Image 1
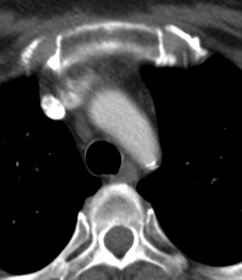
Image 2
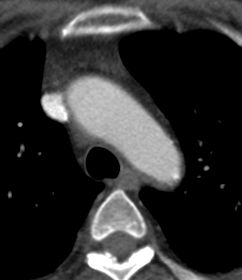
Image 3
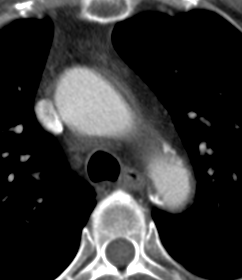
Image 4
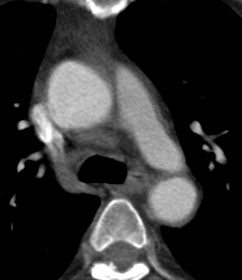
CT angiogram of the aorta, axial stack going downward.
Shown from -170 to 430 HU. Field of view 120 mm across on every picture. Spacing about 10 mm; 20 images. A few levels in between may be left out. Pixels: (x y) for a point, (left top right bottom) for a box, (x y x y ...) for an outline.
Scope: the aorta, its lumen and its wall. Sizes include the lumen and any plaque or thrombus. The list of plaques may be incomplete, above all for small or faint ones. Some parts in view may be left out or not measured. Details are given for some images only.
Image 1. Aortic arch outline (104 91 121 94 138 109 140 116 147 122 154 139 155 154 158 156 158 162 154 167 145 166 116 136 106 131 91 116 91 101): single lumen, without aneurysm or stenosis, cut lengthwise, about 18 mm wide. Wall calcification: (153 163).
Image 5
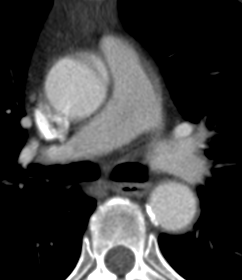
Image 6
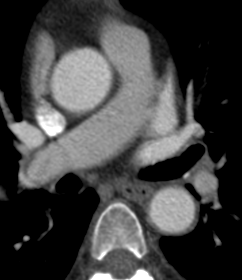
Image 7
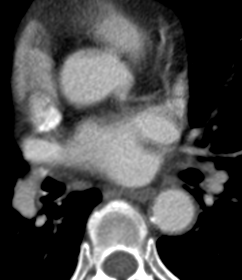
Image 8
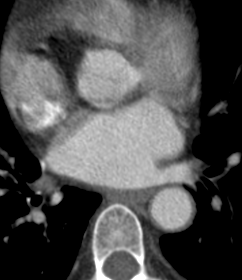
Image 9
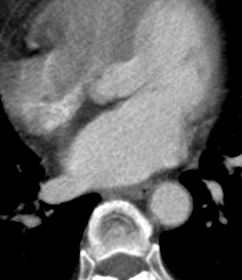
Image 8. Proximal ascending aorta (76 51 140 101): no aneurysm, dissection or stenosis, short axis about 25 mm (oblique cut). Descending aorta (152 187 190 228): no aneurysm, dissection or stenosis, diameter about 20 mm.
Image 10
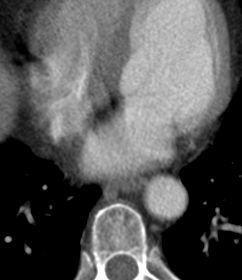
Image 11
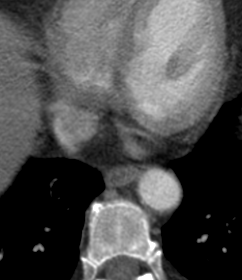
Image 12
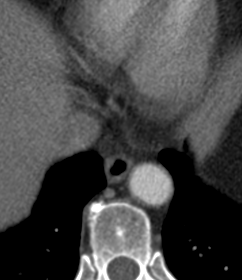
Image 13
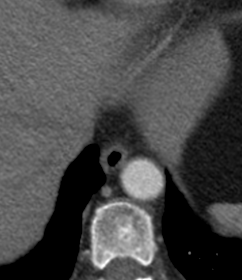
Image 13. Aorta (122 160 162 197): single lumen, without aneurysm or stenosis, diameter about 20 mm.
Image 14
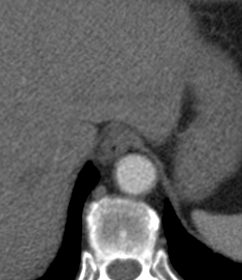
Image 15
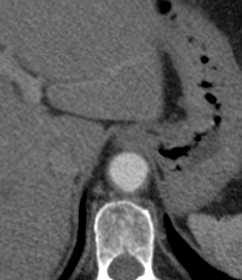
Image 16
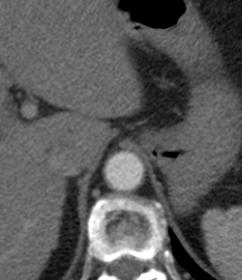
Image 14. Aorta (117 155 154 193): no aneurysm, dissection or stenosis, diameter about 19 mm.
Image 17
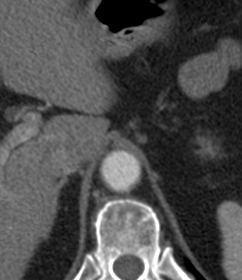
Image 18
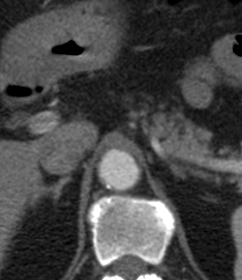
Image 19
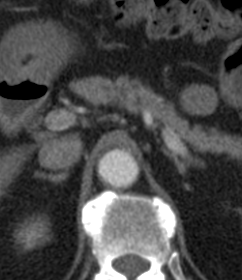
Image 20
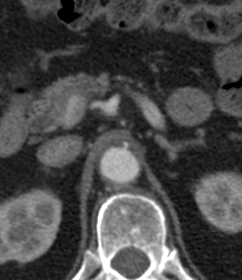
Image 17. Aorta (102 151 139 189): not aneurysmal, dissected or narrowed, measuring 19 by 18 mm.
Impression:
No aneurysm, dissection or stenosis on these images. Atherosclerosis, with calcified plaque and non-calcified plaque or thrombus.